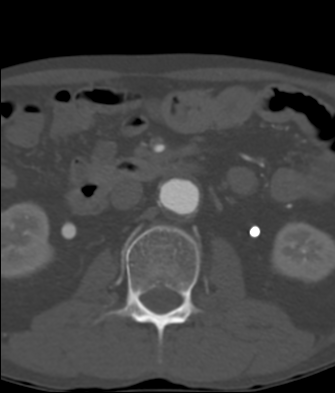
Axial CT angiography image of the abdomen.
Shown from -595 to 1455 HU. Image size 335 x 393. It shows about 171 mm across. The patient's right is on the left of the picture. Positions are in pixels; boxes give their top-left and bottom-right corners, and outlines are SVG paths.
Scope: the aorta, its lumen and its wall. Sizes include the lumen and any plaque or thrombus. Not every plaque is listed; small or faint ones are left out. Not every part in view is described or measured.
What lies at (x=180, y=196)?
Patent lumen of the abdominal aorta.
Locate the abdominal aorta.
Outline M174 173H189L198 182L201 202L197 212L190 218H173L159 206L160 186Z.
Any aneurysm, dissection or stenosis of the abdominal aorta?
Single lumen, without aneurysm or stenosis.
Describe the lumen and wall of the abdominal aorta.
Patent lumen: outline M172 178L187 179L198 189V205L191 213L177 214L159 202L160 186Z. Non-calcified wall material: outline M174 173H189L198 183L194 184L187 178L173 177Z, along the anterior wall.
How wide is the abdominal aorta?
24 x 22 mm.